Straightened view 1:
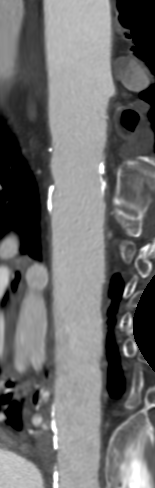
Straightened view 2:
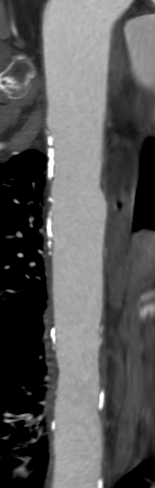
CT angiography: the aorta straightened along its center line, two perpendicular views.
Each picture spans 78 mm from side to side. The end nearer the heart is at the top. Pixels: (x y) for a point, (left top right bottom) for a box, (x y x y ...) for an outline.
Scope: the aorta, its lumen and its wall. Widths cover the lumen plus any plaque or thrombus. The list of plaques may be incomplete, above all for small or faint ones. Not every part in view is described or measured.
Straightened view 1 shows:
Aorta from the ascending part to the descending thoracic part: (43 0 116 487)
- finding: no dissection or stenosis seen; the true width is hard to judge on this cut
- size: greatest width here about 34 mm
- wall calcification: (50 149); (51 188); (54 428); (55 477); (101 167)
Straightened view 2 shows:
Aorta from the ascending part to the descending thoracic part: (41 0 127 487)
- finding: borderline calibre in the ascending part; not dissected or narrowed
- size: up to about 35 mm wide on this picture
- non-calcified plaque or thrombus: (52 369); (102 367)
- wall calcification: (49 232); (50 155); (101 396)
IMPRESSION
Borderline calibre of the ascending aorta. Atherosclerosis, with calcified plaque and non-calcified plaque or thrombus.